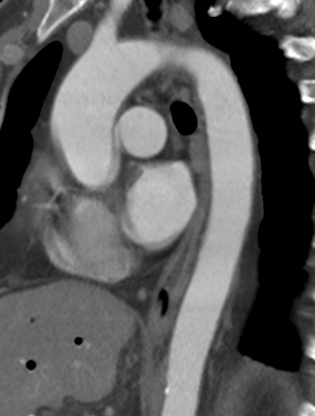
CT angiography, oblique sagittal view along the aortic arch.
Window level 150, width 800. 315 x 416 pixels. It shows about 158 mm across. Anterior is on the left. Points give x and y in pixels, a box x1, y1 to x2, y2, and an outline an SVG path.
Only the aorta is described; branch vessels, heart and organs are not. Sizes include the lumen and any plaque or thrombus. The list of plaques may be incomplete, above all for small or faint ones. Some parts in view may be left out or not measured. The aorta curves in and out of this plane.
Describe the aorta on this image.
Aorta from the ascending part to the arch outline M112 33L115 43H150L162 52L163 48L171 49L166 56L162 55L161 61L153 69L143 74L121 98L111 118L109 132L111 164L102 182L93 185L82 182L73 172L52 121L55 103L64 81L86 54L94 39Z: not aneurysmal, dissected or narrowed, greatest width here about 29 mm.
Aorta from the descending thoracic part to the diaphragm outline M191 50L212 56L232 78L248 131L251 180L245 224L225 296L201 361L192 415H163L173 338L208 240L214 203L210 137L199 78L186 60L176 58V54L181 53L182 57Z: single lumen, without aneurysm or stenosis, up to about 20 mm wide on this picture.